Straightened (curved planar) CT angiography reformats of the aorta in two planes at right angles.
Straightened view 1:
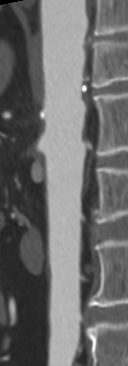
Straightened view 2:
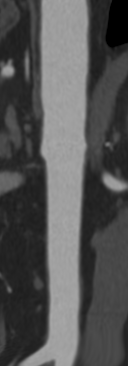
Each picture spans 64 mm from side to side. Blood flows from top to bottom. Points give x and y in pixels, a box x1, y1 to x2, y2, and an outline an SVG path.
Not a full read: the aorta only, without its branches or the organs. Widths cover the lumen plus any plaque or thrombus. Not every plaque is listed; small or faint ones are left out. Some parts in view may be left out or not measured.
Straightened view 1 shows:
[{"segment": "aorta from the descending thoracic part to the abdominal part", "location": "outline M41 0H90L84 37L89 44L83 66L88 107L83 121L79 206L81 349L71 365L48 362L49 208L42 146L45 122L37 110L45 94Z", "finding": "single lumen, without aneurysm or stenosis", "size": "greatest width here about 22 mm", "non-calcified plaque or thrombus": "(x=85, y=97)", "wall calcification": "(x=84, y=87)"}]
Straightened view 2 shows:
[{"segment": "aorta from the descending thoracic part to the abdominal part", "location": "outline M42 0H88L89 7L77 250L79 309L72 365H55L36 352L46 344L50 332L47 167L39 91Z", "finding": "not aneurysmal, dissected or narrowed", "size": "greatest width here about 24 mm"}]
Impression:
No aneurysm, dissection or stenosis here. Atherosclerosis, with calcified and non-calcified wall material.